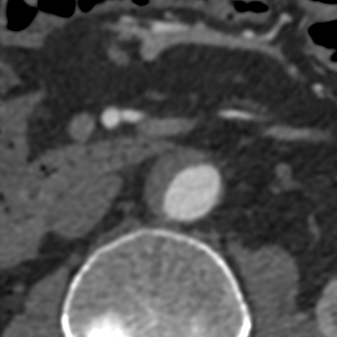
Axial CT angiography image of the abdomen.
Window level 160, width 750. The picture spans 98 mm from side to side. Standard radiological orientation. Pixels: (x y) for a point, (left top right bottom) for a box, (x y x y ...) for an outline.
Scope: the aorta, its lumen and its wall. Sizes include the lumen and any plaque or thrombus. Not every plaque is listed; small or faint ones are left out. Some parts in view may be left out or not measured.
FINDINGS
Abdominal aorta (146 149 218 220): no aneurysm, dissection or stenosis, measuring 21 by 20 mm. Contrast-filled lumen: outline (198 165 216 170 218 192 214 203 190 220 169 217 164 210 169 184 185 168), along the left posterior wall. Non-calcified wall material: outline (177 149 202 156 205 162 185 167 175 175 163 194 163 210 159 211 148 196 148 173 160 156), along the right anterior wall, about 60 HU.
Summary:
No aneurysm, dissection or stenosis here. Non-calcified plaque or thrombus.